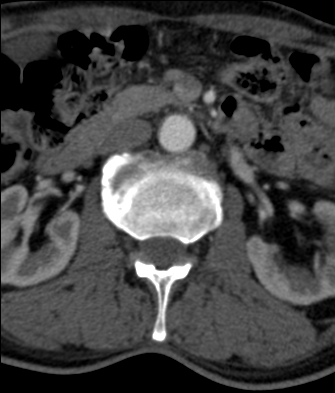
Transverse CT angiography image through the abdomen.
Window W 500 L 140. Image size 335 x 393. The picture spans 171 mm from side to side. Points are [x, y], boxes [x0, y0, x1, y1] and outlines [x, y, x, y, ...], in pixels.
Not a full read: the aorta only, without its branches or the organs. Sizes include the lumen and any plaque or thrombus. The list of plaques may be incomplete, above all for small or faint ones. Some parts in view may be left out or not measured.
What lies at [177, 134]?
Contrast-filled lumen of the abdominal aorta.
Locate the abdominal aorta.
Outline [171, 115, 187, 115, 190, 118, 194, 128, 194, 137, 185, 150, 170, 151, 160, 142, 161, 127, 165, 119].
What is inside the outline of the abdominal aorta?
Contrast-filled lumen: about 230 HU.
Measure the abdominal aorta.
Diameter about 19 mm.
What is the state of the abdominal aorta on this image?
Single lumen, without aneurysm or stenosis.